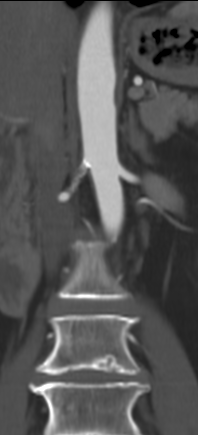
Coronal CT angiogram reformat of the abdominal aorta.
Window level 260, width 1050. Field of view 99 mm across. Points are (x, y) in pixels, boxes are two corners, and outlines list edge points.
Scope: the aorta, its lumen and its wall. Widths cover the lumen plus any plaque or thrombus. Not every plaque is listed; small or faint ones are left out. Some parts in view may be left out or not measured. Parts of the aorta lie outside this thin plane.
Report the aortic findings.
Aorta from the diaphragm to the abdominal part (77, 5)-(122, 234): not aneurysmal, dissected or narrowed, greatest width here about 19 mm. Wall calcification: (87, 164).